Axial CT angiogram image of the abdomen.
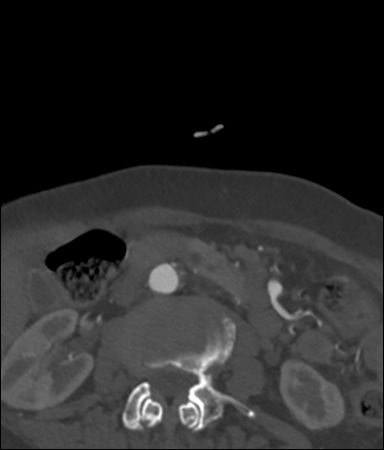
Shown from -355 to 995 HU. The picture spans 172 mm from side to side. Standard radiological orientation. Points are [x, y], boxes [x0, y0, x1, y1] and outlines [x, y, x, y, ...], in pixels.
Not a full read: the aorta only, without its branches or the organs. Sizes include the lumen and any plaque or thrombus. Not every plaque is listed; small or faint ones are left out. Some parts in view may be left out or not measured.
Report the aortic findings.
Abdominal aorta [150, 263, 185, 291]: not aneurysmal, dissected or narrowed, about 13 mm wide, cut at a slant. Contrast-filled lumen: outline [162, 264, 170, 266, 177, 277, 173, 290, 155, 290, 150, 285, 152, 271].